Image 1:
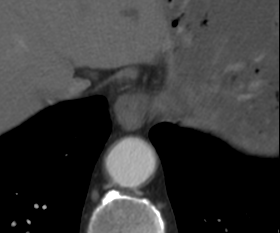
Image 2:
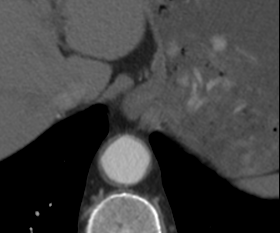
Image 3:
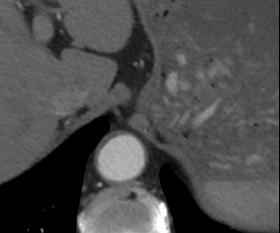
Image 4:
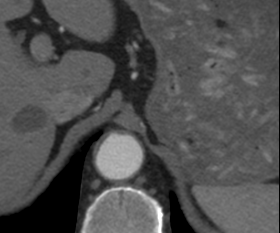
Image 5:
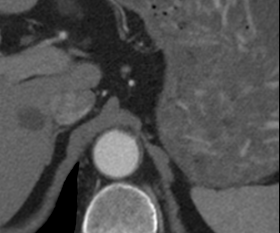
Consecutive axial CT angiogram images running from head to feet.
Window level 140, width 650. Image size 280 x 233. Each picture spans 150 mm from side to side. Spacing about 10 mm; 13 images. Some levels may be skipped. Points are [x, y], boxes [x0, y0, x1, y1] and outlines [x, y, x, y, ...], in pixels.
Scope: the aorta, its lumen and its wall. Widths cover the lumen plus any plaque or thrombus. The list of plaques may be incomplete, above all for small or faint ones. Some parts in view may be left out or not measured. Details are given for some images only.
Image 3. Aorta [96, 134, 148, 183]: single lumen, without aneurysm or stenosis, measuring 29 by 27 mm. Non-calcified wall material: [104, 142], on the right anterior side; [146, 165], on the left side.
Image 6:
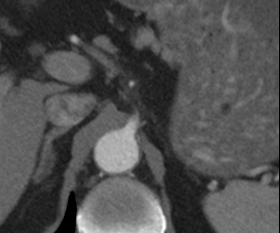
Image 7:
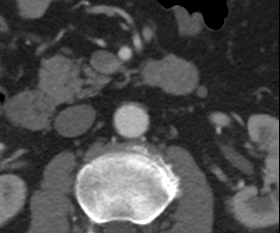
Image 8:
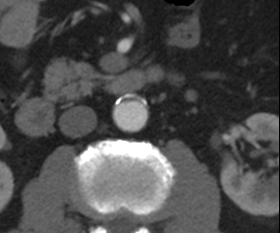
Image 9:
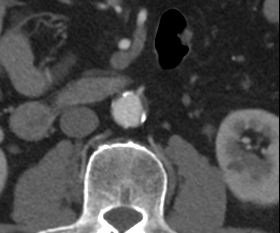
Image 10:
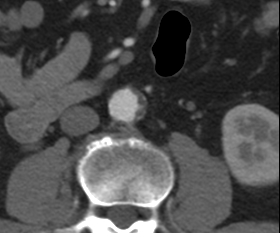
Image 7. Abdominal aorta [115, 101, 147, 136]: single lumen, without aneurysm or stenosis, measuring 20 by 18 mm. Non-calcified wall material: [136, 103], on the anterior side.
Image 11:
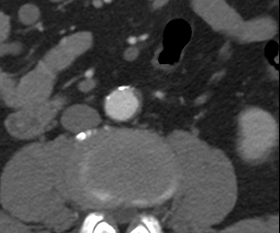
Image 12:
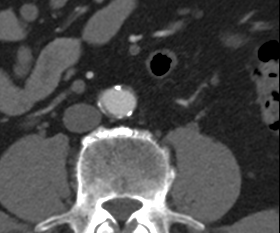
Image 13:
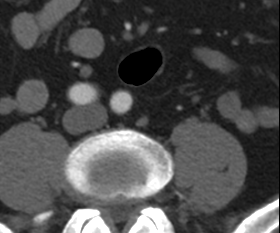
Image 11. Abdominal aorta [105, 87, 142, 120]: no aneurysm, dissection or stenosis, about 17 mm wide, cut at a slant. Non-calcified wall material: [137, 94], along the left anterior wall. Calcified plaque: [108, 98], along the right wall; [121, 88], on the anterior side.
Summary:
Mild dilatation of the aorta, seen on image 6. No dissection or stenosis on these images. Atherosclerosis, with calcified and non-calcified wall material.